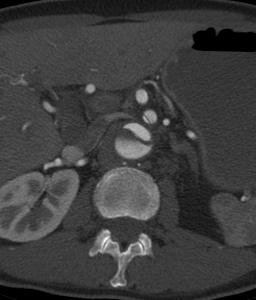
CT angiogram of the abdomen, axial slice.
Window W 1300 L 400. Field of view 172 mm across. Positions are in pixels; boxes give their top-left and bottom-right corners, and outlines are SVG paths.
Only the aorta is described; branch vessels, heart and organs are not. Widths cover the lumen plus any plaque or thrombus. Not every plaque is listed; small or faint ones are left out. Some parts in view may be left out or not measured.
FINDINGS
Abdominal aorta outline M130 122H135L143 126L150 133L151 143L150 149L145 154L139 158L133 159L121 156L115 149V140L123 134L124 126Z: dissection, about 25 mm across. True lumen: (x=144, y=135), on the left anterior side. False lumen: (x=134, y=148), along the posterior wall, about 490 HU.
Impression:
Dissection of the abdominal aorta.